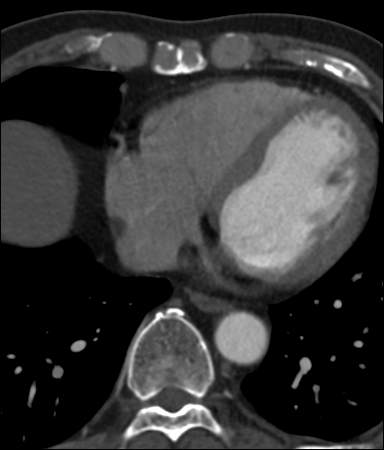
Transverse CT angiogram image through the chest.
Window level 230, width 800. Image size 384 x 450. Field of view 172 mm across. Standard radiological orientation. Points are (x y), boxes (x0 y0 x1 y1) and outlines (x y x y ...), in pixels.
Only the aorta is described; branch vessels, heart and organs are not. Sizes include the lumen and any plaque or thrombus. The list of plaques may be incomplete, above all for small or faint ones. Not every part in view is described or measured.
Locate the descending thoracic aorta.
Outline (233 312 245 312 263 324 266 345 261 355 252 362 240 363 228 359 216 344 216 330 219 324).
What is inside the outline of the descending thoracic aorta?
Contrast-filled lumen: about 350 HU.
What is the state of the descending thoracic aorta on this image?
Not aneurysmal, dissected or narrowed.
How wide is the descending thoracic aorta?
Measuring 24 by 22 mm.